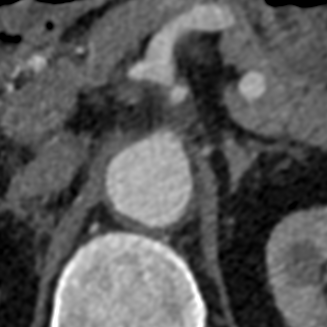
Transverse CT angiogram image through the aorta.
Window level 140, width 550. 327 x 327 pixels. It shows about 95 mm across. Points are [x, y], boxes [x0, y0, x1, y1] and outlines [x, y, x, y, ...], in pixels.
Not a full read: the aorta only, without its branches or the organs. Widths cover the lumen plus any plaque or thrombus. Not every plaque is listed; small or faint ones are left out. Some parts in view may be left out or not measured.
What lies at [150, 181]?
Patent lumen of the aorta.
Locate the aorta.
Outline [158, 132, 170, 132, 180, 142, 189, 172, 189, 197, 172, 221, 163, 226, 147, 226, 114, 207, 107, 193, 107, 167, 121, 151].
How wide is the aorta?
Measuring 27 by 24 mm.
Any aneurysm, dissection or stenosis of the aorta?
Mild dilatation; no dissection or stenosis.
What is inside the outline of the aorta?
Patent lumen: near 230 HU.